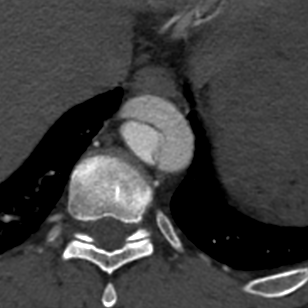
Transverse CT angiography image through the aorta.
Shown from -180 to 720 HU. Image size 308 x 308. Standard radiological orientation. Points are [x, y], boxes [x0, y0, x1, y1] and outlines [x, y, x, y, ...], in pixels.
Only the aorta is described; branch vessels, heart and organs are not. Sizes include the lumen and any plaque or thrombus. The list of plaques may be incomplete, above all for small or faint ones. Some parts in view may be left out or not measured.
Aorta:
Aorta [119, 95, 192, 171]: dissected, with a true and a false lumen. True lumen: outline [128, 120, 133, 120, 133, 125, 138, 122, 152, 134, 159, 150, 158, 163, 146, 163, 126, 144, 120, 130, 121, 125], along the right posterior wall, about 430 HU. False lumen: [173, 138], about 320 HU.
Impression:
Dissection of the aorta.